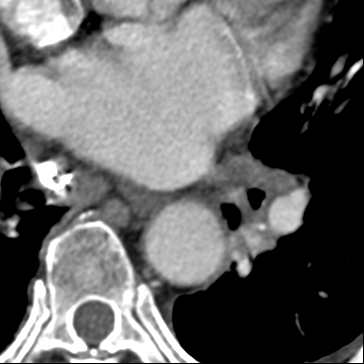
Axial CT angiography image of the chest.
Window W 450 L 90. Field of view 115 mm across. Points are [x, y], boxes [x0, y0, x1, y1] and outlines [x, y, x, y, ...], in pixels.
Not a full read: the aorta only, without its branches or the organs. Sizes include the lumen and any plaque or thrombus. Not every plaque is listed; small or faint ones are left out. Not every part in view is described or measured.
Aorta:
Descending aorta [146, 203, 230, 282]: single lumen, without aneurysm or stenosis, about 26 mm across.
Summary:
No aneurysm, dissection or stenosis here.